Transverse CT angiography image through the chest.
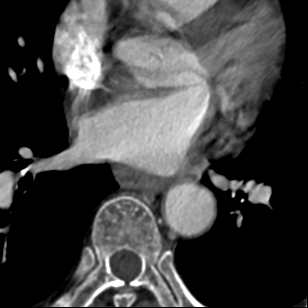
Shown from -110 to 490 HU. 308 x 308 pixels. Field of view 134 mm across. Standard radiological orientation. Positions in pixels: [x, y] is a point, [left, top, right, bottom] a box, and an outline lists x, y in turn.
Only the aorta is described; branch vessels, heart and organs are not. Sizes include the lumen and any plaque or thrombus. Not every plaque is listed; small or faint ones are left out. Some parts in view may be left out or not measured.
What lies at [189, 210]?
Lumen of the descending thoracic aorta.
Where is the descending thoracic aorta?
[163, 183, 213, 233].
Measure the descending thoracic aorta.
Measuring 23 by 22 mm.
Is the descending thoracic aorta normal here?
Not aneurysmal, dissected or narrowed.
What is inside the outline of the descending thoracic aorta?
Lumen: about 290 HU.